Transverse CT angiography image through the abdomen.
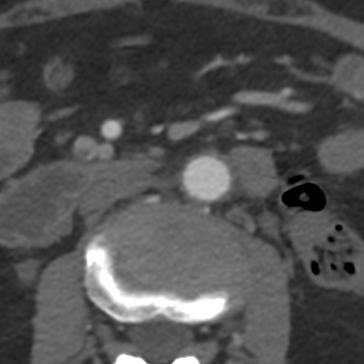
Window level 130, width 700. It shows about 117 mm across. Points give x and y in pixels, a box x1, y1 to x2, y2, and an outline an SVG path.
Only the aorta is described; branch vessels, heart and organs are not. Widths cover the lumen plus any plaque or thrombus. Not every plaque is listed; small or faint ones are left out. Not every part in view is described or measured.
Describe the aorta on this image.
Abdominal aorta outline M202 156L219 160L228 171V188L215 199L192 195L183 182L187 165Z: no aneurysm, dissection or stenosis, 15 x 14 mm.